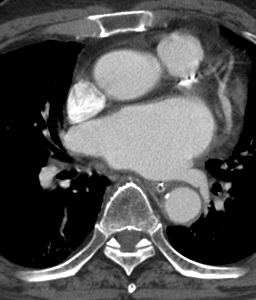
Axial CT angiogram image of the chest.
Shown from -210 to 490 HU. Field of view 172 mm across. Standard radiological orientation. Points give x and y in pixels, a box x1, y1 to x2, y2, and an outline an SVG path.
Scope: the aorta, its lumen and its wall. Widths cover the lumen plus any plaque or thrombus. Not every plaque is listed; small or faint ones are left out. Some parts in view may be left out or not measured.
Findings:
Descending thoracic aorta outline M179 183H187L197 188L204 200V208L199 218L187 225H179L169 220L162 208L163 195L169 188Z: single lumen, without aneurysm or stenosis, measuring 29 by 29 mm. Patent lumen: outline M181 187L188 188L195 192L200 201L198 212L192 218L184 222L171 219L165 210V201L170 193Z. Non-calcified wall material: outline M179 183H187L197 188L204 200V208L199 218L187 225H179L176 224V222L184 223L192 219L199 212L201 201L199 195L188 187L181 186L172 190L170 188Z, on the left side. Calcified plaque: (x=167, y=196), on the right anterior side.
Conclusion:
No aneurysm, dissection or stenosis here. Atherosclerosis, with calcified and non-calcified wall material.